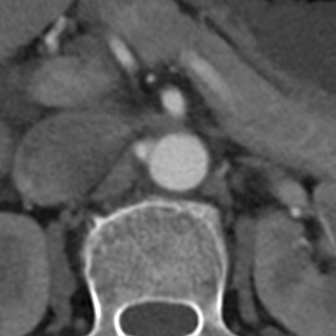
CT angiography of the abdomen, axial slice.
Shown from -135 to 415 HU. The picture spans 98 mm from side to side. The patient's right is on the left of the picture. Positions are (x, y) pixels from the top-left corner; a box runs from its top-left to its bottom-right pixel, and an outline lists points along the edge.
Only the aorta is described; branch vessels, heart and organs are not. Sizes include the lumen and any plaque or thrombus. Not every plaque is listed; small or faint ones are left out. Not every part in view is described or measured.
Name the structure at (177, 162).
Contrast-filled lumen of the abdominal aorta.
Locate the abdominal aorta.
(152, 137)-(204, 187).
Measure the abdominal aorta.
Diameter about 15 mm.
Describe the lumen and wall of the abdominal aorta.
Contrast-filled lumen: near 250 HU.
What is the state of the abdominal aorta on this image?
Single lumen, without aneurysm or stenosis.